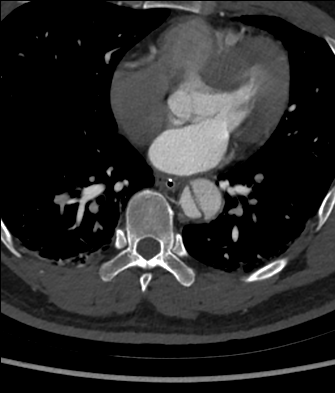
CT angiography of the chest, axial slice.
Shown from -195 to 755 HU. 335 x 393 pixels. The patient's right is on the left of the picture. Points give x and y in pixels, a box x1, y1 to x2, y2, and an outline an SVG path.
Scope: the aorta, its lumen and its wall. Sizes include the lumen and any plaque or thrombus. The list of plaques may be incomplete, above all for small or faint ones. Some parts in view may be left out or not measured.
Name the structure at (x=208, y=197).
False lumen of the descending thoracic aorta.
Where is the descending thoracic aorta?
x1=178 y1=178 x2=220 y2=218.
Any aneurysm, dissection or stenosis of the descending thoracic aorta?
Dissection.
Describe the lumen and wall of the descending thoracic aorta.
True lumen: (x=188, y=205), along the right posterior wall. False lumen: outline M198 178H203L212 182L220 194L219 209L210 218H206L204 212L199 207L190 184V181Z, along the left anterior wall, near 380 HU.